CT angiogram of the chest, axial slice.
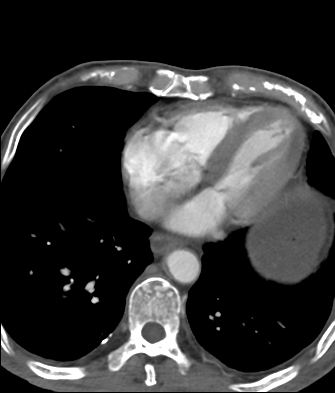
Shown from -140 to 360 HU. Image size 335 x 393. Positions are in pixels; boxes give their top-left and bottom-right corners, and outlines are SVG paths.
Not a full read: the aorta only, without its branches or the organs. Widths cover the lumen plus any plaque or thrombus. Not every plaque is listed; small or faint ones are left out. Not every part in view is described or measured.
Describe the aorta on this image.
[{"segment": "descending aorta", "location": "x1=168 y1=250 x2=198 y2=282", "finding": "single lumen, without aneurysm or stenosis"}]